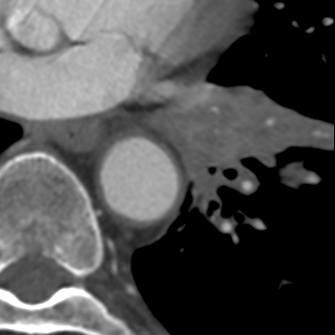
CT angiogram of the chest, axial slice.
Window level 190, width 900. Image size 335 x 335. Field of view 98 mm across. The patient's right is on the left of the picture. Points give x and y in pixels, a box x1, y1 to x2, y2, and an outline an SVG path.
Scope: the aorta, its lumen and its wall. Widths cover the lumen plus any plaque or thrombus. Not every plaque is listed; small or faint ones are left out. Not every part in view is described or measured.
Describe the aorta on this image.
Descending aorta x1=96 y1=131 x2=183 y2=220: not aneurysmal, dissected or narrowed, diameter about 26 mm. Lumen: outline M129 138H143L159 147L176 171L178 187L171 206L150 220L115 211L108 204L101 183V171L110 150Z, near 330 HU. Non-calcified plaque or thrombus: (x=102, y=156), on the right anterior side, about 50 HU.